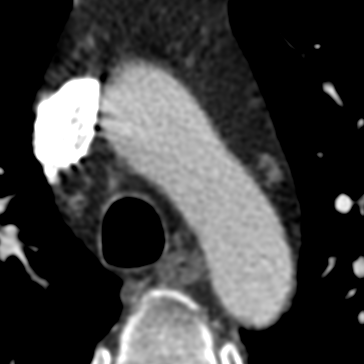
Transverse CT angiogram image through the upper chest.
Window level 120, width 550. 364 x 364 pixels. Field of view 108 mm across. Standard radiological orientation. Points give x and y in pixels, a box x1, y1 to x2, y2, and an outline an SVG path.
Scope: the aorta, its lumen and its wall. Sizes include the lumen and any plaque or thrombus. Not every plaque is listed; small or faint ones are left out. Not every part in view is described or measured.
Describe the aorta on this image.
[{"segment": "aortic arch", "location": "outline M132 69L159 71L190 97L224 152L242 169L276 217L289 257V290L280 308L264 324L234 315L225 306L213 285V268L202 247V233L168 189L148 172H141L132 158L107 136L100 99Z", "finding": "unremarkable", "size": "seen along its length, about 25 mm in width", "contrast-filled lumen": "about 230 HU"}]